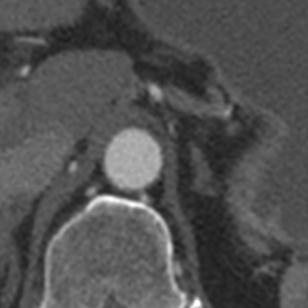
CT angiography of the aorta, axial slice.
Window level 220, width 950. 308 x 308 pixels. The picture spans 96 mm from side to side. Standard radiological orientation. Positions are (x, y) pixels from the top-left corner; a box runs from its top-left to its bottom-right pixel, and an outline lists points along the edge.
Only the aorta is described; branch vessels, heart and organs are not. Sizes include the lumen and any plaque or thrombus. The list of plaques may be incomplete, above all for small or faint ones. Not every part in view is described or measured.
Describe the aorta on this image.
Aorta: (105, 129)-(160, 189)
- finding: normal
- size: 19 x 17 mm
- contrast-filled lumen: about 370 HU